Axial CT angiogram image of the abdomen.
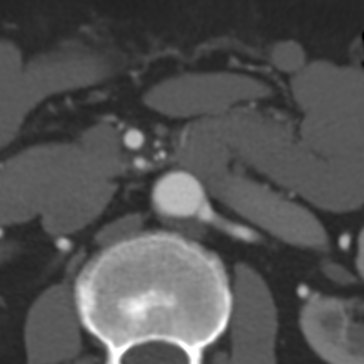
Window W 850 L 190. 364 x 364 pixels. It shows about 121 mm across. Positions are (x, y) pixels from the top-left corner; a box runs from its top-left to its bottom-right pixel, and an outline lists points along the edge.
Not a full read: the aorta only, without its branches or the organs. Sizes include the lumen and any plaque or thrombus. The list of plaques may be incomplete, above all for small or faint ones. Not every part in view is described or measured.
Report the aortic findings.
Abdominal aorta: outline (173, 172) (192, 176) (201, 187) (205, 209) (200, 214) (177, 216) (158, 207) (154, 189)
- finding: not aneurysmal, dissected or narrowed
- size: about 15 mm wide, cut at a slant
- patent lumen: about 370 HU